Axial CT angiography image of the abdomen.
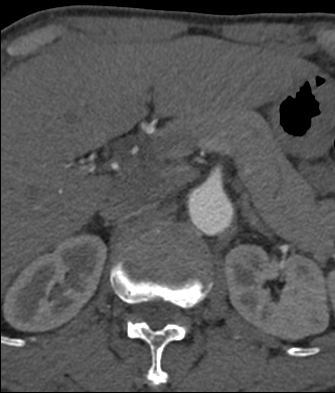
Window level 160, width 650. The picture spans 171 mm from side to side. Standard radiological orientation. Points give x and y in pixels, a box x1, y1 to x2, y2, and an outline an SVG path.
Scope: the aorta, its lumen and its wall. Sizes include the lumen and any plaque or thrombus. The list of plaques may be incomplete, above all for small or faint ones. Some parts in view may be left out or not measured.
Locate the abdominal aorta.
x1=189 y1=183 x2=232 y2=233.
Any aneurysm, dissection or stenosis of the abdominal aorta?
Not aneurysmal, dissected or narrowed.
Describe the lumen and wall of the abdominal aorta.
Patent lumen: about 260 HU.
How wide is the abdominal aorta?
Diameter about 24 mm.